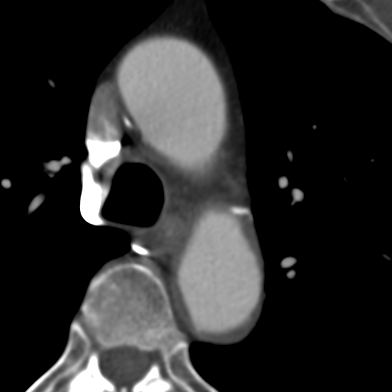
Transverse CT angiography image through the chest.
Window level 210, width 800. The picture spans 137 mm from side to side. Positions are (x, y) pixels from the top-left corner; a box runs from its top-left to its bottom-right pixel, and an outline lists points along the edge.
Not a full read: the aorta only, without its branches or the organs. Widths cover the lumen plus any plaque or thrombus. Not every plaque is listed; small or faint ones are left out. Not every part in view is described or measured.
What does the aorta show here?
[{"segment": "ascending aorta", "location": "(117, 38)-(225, 171)", "finding": "borderline in width, below aneurysm size; no dissection or stenosis", "size": "short axis about 36 mm (oblique cut)", "lumen": "near 310 HU"},
{"segment": "descending aorta", "location": "(175, 203)-(260, 338)", "finding": "no aneurysm, dissection or stenosis", "size": "about 30 mm wide, cut at a slant", "lumen": "near 320 HU", "non-calcified plaque or thrombus": "(207, 207), on the anterior side; (246, 226), on the left anterior side"}]